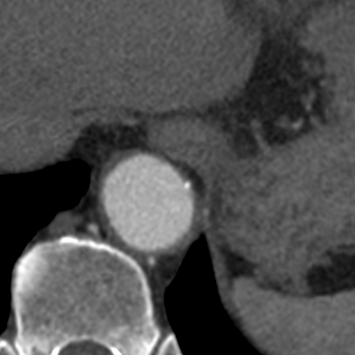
CT angiography of the aorta, axial slice.
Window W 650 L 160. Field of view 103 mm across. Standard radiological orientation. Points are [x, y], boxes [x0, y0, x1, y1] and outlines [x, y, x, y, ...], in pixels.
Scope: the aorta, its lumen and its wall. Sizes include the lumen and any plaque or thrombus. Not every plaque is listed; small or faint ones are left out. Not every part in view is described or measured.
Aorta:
Aorta [98, 150, 201, 252]: mildly dilated, measuring 32 by 27 mm. Contrast-filled lumen: about 270 HU. Non-calcified plaque or thrombus: [197, 215], on the left side, about 40 HU.
Conclusion:
Mild dilatation of the aorta. Atherosclerosis, with non-calcified plaque or thrombus.